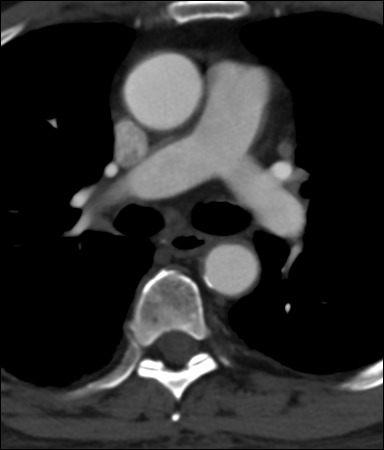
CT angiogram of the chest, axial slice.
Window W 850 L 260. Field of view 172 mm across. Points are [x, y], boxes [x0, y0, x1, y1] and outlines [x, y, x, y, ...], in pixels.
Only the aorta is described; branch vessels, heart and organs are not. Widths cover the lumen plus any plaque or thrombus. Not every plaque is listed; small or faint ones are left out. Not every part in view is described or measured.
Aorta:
Ascending aorta [125, 53, 201, 128]: not aneurysmal, dissected or narrowed, diameter about 34 mm.
Descending thoracic aorta [200, 239, 258, 297]: not aneurysmal, dissected or narrowed, diameter about 27 mm. Lumen: outline [220, 245, 242, 246, 251, 252, 257, 263, 254, 279, 239, 293, 228, 294, 216, 290, 204, 275, 209, 253], near 370 HU. Calcified plaque: [209, 284], along the right posterior wall.
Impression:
No aneurysm, dissection or stenosis here. Atherosclerosis, with aortic wall calcification.